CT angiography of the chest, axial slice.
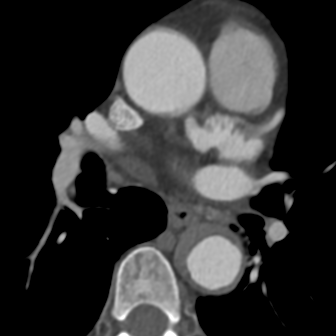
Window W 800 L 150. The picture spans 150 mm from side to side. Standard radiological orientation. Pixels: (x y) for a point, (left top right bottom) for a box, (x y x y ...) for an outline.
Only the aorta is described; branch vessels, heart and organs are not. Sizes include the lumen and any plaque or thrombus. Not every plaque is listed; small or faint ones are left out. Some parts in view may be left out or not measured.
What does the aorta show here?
Ascending aorta: outline (156 29 171 30 190 41 200 53 205 67 202 94 179 114 150 112 139 105 126 89 123 77 126 55 141 37)
- finding: borderline in width, below aneurysm size; no dissection or stenosis
- size: measuring 38 by 36 mm
Descending thoracic aorta: outline (195 223 217 223 236 239 241 262 238 280 229 291 201 292 177 268 174 262 177 240 190 224)
- finding: non-enhancing wall thickening beside the lumen
- size: measuring 33 by 28 mm
- patent lumen: outline (209 236 227 239 241 254 238 273 232 282 215 289 206 288 196 282 186 263 192 249), 60% of the cross-section, near 320 HU
- wall thickening: outline (195 223 217 223 236 239 236 244 221 235 203 238 185 259 191 277 191 280 188 280 174 262 174 249 185 229), on the right anterior side